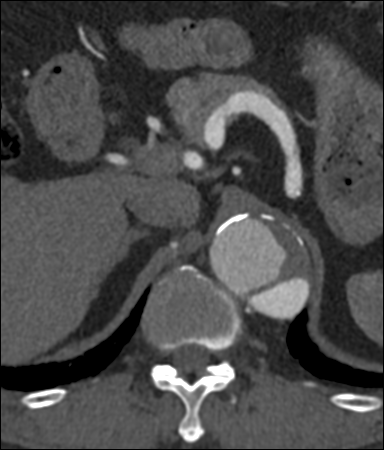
CT angiography of the aorta, axial slice.
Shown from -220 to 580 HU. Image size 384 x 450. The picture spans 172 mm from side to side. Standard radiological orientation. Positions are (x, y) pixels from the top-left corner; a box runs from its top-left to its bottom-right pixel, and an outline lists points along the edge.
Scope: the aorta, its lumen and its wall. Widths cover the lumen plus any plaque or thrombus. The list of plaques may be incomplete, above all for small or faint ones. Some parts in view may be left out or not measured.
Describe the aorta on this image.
[{"segment": "aorta", "location": "(210, 213)-(309, 317)", "finding": "dissection, with two lumens", "size": "52 x 39 mm", "true lumen": "outline (294, 278) (305, 279) (308, 284) (308, 296) (298, 312) (291, 317) (273, 317) (254, 308) (261, 291), along the left posterior wall, about 330 HU", "false lumen": "outline (246, 219) (254, 219) (266, 227) (276, 243) (281, 246) (285, 257) (275, 278) (258, 287) (250, 288) (241, 295) (236, 294) (218, 277) (213, 269) (210, 249) (213, 240) (227, 228), on the right anterior side; (252, 300), on the posterior side", "non-calcified wall material": "(296, 263), on the left side, about 50 HU", "calcified plaque": "(239, 217), along the right anterior wall"}]